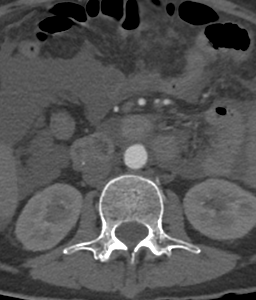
CT angiogram of the abdomen, axial slice.
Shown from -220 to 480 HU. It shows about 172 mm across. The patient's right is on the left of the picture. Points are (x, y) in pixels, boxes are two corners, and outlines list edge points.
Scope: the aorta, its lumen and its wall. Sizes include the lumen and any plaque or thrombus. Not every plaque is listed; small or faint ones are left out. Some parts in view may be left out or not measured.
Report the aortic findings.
Abdominal aorta outline (134, 145) (140, 145) (146, 153) (145, 162) (137, 168) (132, 168) (125, 162) (126, 150): normal, about 15 mm across. Lumen: near 280 HU.